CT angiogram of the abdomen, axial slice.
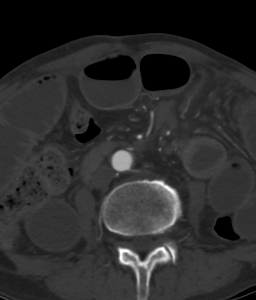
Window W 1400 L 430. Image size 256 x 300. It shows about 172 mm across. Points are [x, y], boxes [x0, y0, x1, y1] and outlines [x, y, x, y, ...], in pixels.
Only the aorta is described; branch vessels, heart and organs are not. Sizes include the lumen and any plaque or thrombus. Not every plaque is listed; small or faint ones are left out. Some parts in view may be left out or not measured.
FINDINGS
Abdominal aorta outline [119, 150, 127, 151, 132, 157, 128, 170, 118, 171, 111, 163, 112, 156]: not aneurysmal, dissected or narrowed, about 15 mm across.
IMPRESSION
No aneurysm, dissection or stenosis here.